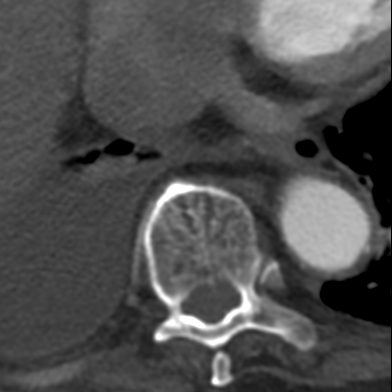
Axial CT angiography image of the chest.
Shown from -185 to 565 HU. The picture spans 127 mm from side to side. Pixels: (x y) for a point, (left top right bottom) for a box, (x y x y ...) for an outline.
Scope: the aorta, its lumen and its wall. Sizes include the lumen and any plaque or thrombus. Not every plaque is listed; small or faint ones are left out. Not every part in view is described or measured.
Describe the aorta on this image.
Descending aorta (282 180 368 268): single lumen, without aneurysm or stenosis, short axis about 26 mm (oblique cut).